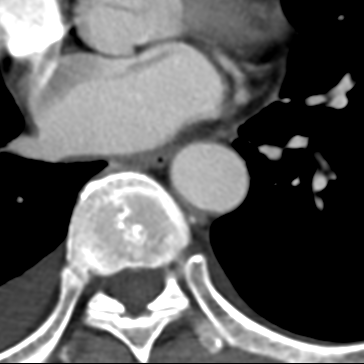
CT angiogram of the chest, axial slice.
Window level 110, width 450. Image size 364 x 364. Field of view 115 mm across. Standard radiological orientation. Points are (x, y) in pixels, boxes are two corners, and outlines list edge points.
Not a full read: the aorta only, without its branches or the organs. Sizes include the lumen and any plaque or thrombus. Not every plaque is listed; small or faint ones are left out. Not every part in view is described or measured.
Aorta:
Descending aorta (173, 145)-(245, 210): no aneurysm, dissection or stenosis, measuring 24 by 20 mm.
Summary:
No aneurysm, dissection or stenosis here.